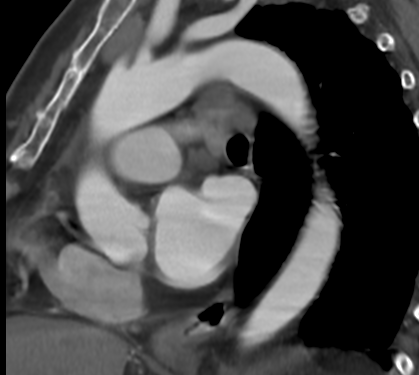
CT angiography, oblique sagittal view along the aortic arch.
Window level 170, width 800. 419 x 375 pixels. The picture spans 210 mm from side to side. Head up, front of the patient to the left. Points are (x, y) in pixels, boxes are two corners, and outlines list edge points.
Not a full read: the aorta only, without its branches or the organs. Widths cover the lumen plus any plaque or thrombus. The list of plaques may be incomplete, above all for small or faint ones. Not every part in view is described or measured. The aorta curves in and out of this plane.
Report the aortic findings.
Proximal ascending aorta (76, 169)-(121, 198): single lumen, without aneurysm or stenosis, cut off-center by this plane.
Aorta from the ascending part to the descending thoracic part outline (230, 41) (264, 46) (293, 69) (307, 112) (300, 127) (272, 102) (227, 75) (207, 75) (206, 81) (170, 110) (108, 138) (96, 137) (91, 112) (114, 66) (135, 59) (156, 61) (176, 51) (186, 56) (200, 54): no aneurysm, dissection or stenosis, up to about 29 mm wide on this picture.
Descending thoracic aorta outline (321, 203) (330, 206) (328, 212) (334, 214) (334, 241) (318, 285) (296, 315) (262, 340) (247, 342) (243, 333) (250, 317) (290, 267) (307, 238) (313, 219) (310, 217) (320, 212) (316, 210) (316, 204): single lumen, without aneurysm or stenosis, cut off-center by this plane.